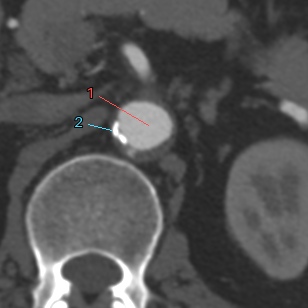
CT angiogram of the aorta, axial slice.
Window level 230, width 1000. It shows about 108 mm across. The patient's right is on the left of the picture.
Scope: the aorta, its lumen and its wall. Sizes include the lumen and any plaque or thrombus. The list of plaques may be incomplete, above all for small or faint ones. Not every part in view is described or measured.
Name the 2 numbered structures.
1. Patent lumen of the aorta.
2. Calcified plaque in the aorta.
No aneurysm, dissection or stenosis here. Calcified plaque and non-calcified plaque or thrombus.